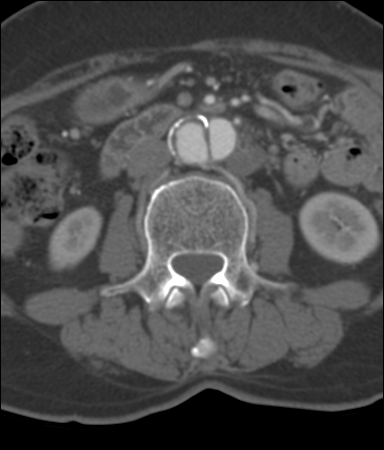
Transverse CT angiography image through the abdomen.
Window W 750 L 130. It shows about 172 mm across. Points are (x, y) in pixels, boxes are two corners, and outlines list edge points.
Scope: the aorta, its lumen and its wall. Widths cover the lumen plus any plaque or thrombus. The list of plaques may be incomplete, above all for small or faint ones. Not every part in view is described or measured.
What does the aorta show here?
Abdominal aorta: outline (186, 114) (203, 114) (209, 119) (223, 119) (229, 122) (234, 130) (234, 146) (231, 152) (222, 158) (206, 162) (186, 162) (174, 155) (168, 147) (168, 129) (177, 117)
- finding: dissected, with a true and a false lumen
- size: measuring 31 by 22 mm
- true lumen: outline (211, 119) (223, 119) (229, 122) (234, 130) (233, 149) (228, 155) (218, 159) (212, 159) (210, 150), on the left side, about 290 HU
- false lumen: outline (186, 123) (195, 123) (203, 129) (207, 147) (206, 162) (193, 162) (190, 157) (179, 155) (176, 132), on the right posterior side, about 280 HU
- non-calcified plaque or thrombus: (192, 119), on the anterior side
- wall calcification: (204, 119), on the anterior side